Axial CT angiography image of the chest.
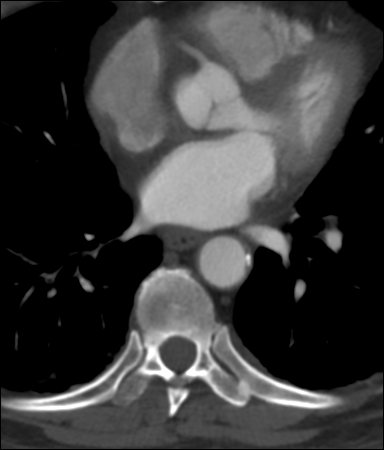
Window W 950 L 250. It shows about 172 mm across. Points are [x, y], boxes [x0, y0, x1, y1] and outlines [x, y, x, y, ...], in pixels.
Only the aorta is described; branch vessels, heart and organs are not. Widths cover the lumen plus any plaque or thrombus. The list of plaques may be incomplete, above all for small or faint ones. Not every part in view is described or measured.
Aorta:
Descending thoracic aorta outline [221, 234, 239, 239, 251, 255, 246, 277, 233, 287, 215, 287, 209, 284, 198, 270, 197, 258, 201, 246, 208, 239]: single lumen, without aneurysm or stenosis, diameter about 24 mm. Lumen: about 360 HU. Wall calcification: [248, 257], along the left wall.
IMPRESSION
No aneurysm, dissection or stenosis here. Atherosclerosis, with calcified plaque.